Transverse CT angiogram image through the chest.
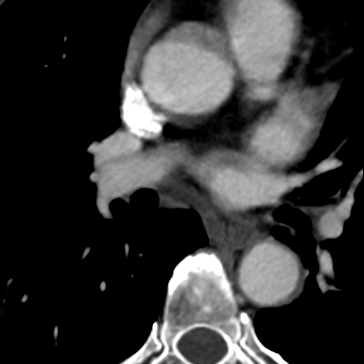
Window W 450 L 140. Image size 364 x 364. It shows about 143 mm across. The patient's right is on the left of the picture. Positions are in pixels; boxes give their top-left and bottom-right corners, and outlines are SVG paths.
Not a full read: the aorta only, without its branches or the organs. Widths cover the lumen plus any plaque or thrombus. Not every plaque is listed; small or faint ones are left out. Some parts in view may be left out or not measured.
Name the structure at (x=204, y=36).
Non-calcified wall material in the ascending aorta.
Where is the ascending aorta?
Outline M189 23H204L227 37L235 68L232 88L215 111L165 113L146 94L143 57L157 42Z.
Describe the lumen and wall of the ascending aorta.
Contrast-filled lumen: about 220 HU. Non-calcified wall material: outline M189 23H204L225 35L232 48V57L173 35L178 27Z, on the left anterior side.
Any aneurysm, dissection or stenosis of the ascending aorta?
Slightly wide (borderline), with no dissection or stenosis.
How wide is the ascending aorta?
Diameter about 37 mm.
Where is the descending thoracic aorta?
Outline M264 240H273L292 252L298 265L295 288L282 302L271 305L255 303L238 284V271L245 253L257 241Z.
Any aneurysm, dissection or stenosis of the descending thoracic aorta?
Not aneurysmal, dissected or narrowed.
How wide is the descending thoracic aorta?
About 25 mm across.
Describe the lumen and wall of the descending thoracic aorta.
Contrast-filled lumen: about 210 HU.